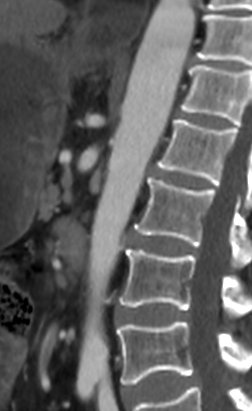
CT angiogram of the abdomen, sagittal view.
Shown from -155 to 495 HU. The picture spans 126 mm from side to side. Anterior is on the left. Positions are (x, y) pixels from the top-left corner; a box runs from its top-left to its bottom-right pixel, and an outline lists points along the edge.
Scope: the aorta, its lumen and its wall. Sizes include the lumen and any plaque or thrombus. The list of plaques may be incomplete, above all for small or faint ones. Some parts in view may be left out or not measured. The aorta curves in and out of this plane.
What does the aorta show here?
Aorta from the descending thoracic part to the abdominal part: outline (161, 0) (195, 0) (199, 5) (192, 10) (191, 38) (167, 118) (145, 163) (107, 273) (105, 301) (99, 303) (97, 329) (106, 350) (110, 389) (78, 389) (93, 306) (90, 263) (95, 216) (131, 73)
- finding: not aneurysmal, dissected or narrowed
- size: up to about 23 mm wide on this picture
- non-calcified plaque or thrombus: (193, 4), near 100 HU